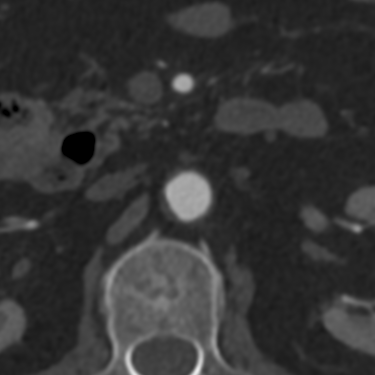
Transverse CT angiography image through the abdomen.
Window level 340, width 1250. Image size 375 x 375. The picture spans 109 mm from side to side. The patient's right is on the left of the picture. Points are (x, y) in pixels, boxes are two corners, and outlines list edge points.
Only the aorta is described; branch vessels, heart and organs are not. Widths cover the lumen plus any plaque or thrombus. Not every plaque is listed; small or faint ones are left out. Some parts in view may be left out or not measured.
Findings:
Abdominal aorta (166, 172)-(209, 219): not aneurysmal, dissected or narrowed, diameter about 14 mm.
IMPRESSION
No aneurysm, dissection or stenosis here.